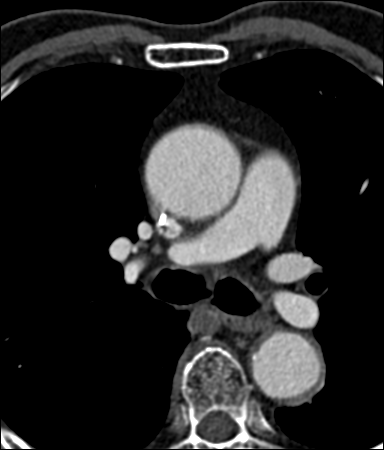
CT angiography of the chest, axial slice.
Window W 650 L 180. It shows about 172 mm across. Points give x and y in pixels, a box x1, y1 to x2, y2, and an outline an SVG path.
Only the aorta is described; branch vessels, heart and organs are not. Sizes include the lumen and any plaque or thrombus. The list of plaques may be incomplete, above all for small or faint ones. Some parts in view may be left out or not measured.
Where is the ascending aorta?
Outline M183 128H202L215 132L230 144L239 159V180L233 195L224 206L207 215H177L171 210L164 209L150 191L147 164L153 149L169 134Z.
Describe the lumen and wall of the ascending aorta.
Contrast-filled lumen: near 310 HU.
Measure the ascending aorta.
Diameter about 41 mm.
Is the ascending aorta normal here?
Mild dilatation; no dissection or stenosis.
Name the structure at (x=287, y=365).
Contrast-filled lumen of the descending thoracic aorta.
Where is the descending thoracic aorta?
Outline M279 332H292L304 338L323 362V383L318 391L308 398L299 401H281L273 398L264 390L254 374L252 360L255 347L261 339Z.
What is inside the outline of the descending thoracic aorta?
Contrast-filled lumen: outline M276 333L299 336L311 347L317 359L318 371L315 382L296 395H269L261 383L258 374L260 368L254 364L264 342Z. Non-calcified plaque or thrombus: (x=312, y=390), on the left posterior side.
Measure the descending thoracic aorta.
Measuring 34 by 29 mm.
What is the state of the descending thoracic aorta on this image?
Mild dilatation; no dissection or stenosis.